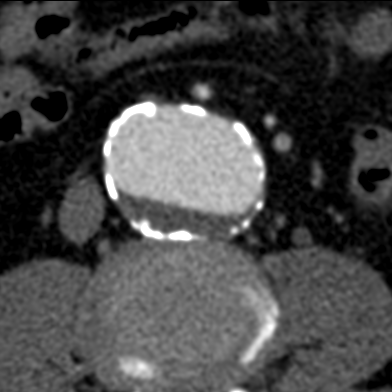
Axial CT angiography image of the abdomen.
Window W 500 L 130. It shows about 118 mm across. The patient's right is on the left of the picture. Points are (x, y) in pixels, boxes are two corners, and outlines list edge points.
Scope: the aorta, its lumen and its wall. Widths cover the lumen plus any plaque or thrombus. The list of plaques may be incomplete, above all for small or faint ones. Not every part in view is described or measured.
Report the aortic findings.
Abdominal aorta (104, 100)-(263, 241): aneurysmal, about 42 mm wide, cut at a slant. Patent lumen: outline (164, 105) (176, 107) (187, 118) (205, 122) (210, 115) (230, 123) (230, 130) (243, 145) (262, 182) (254, 203) (242, 213) (225, 215) (165, 204) (125, 193) (115, 185) (115, 176) (106, 167) (106, 161) (113, 154) (119, 134) (133, 116) (151, 120), about 240 HU. Non-calcified wall material: outline (123, 193) (205, 214) (241, 214) (243, 218) (238, 226) (229, 226) (222, 233) (162, 230) (145, 217) (131, 219) (122, 208), on the posterior side, near 30 HU. Calcified plaque: (112, 191), along the right wall; (146, 107), on the right anterior side; (182, 235), along the posterior wall; (196, 110), on the anterior side; (241, 130), on the left side; (259, 205), on the left posterior side.